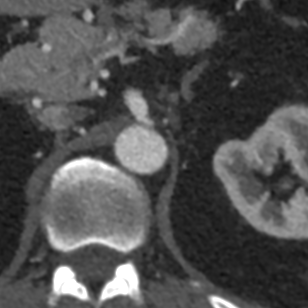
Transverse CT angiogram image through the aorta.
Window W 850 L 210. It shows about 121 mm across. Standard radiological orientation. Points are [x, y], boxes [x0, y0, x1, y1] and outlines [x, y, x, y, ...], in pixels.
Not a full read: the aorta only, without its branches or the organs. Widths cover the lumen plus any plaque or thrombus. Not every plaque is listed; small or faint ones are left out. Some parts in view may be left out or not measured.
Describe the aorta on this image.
Aorta [115, 119, 167, 173]: normal, 21 x 20 mm. Patent lumen: about 370 HU.